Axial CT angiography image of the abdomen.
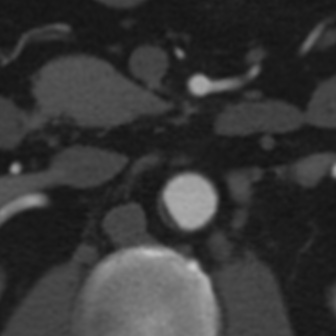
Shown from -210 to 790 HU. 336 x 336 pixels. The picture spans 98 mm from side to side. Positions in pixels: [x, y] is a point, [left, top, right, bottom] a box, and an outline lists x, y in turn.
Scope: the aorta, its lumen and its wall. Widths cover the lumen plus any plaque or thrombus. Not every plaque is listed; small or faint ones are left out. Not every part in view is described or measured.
Findings:
Abdominal aorta [161, 176, 213, 228]: no aneurysm, dissection or stenosis, about 16 mm across. Patent lumen: about 430 HU.
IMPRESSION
No aneurysm, dissection or stenosis here.